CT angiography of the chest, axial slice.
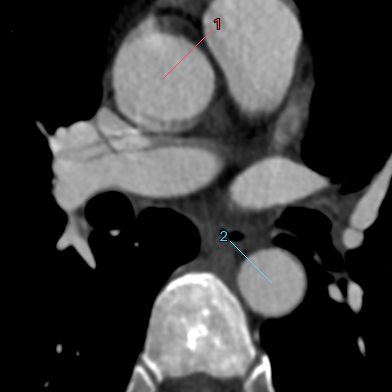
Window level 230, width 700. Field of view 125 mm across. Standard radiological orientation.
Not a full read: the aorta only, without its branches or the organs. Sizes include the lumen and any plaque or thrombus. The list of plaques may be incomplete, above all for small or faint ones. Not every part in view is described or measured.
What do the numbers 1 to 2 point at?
1. Contrast-filled lumen of the proximal ascending aorta.
2. Contrast-filled lumen of the descending thoracic aorta.
No aneurysm, dissection or stenosis here.